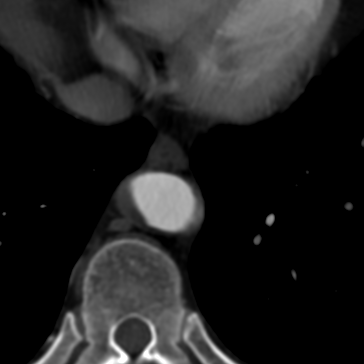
CT angiogram of the aorta, axial slice.
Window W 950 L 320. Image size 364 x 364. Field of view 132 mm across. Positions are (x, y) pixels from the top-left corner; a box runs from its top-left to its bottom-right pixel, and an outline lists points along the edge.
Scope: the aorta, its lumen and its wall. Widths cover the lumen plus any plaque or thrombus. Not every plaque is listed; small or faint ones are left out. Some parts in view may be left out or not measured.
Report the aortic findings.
Aorta outline (146, 174) (173, 176) (189, 188) (192, 210) (181, 227) (164, 229) (155, 225) (138, 205) (134, 182): single lumen, without aneurysm or stenosis, about 18 mm wide, cut at a slant.